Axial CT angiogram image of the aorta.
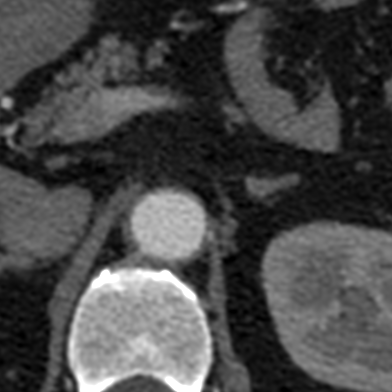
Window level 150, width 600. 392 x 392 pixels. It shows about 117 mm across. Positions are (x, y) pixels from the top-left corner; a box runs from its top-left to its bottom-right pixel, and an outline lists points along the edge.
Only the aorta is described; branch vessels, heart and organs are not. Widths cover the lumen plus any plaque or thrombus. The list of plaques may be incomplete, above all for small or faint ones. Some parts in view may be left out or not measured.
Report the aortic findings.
Aorta (132, 191)-(206, 259): not aneurysmal, dissected or narrowed, about 21 mm across.